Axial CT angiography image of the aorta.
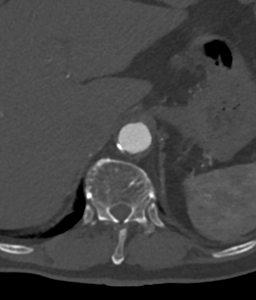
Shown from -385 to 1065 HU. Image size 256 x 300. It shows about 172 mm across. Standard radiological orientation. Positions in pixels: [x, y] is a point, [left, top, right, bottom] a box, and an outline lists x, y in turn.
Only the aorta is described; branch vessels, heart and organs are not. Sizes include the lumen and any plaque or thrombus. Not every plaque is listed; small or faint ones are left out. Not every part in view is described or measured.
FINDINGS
Aorta [114, 123, 151, 157]: single lumen, without aneurysm or stenosis, diameter about 24 mm. Contrast-filled lumen: outline [131, 123, 142, 123, 147, 128, 150, 135, 150, 143, 148, 146, 133, 153, 124, 150, 118, 140, 121, 129], near 600 HU. Non-calcified plaque or thrombus: outline [150, 144, 150, 150, 142, 157, 130, 157, 124, 153, 125, 150, 133, 154, 142, 151], on the posterior side, about 60 HU. Calcified plaque: [119, 146], along the right wall.
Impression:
No aneurysm, dissection or stenosis here. Calcified and non-calcified wall material.